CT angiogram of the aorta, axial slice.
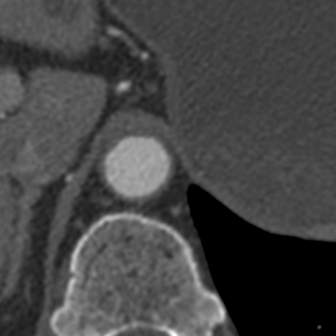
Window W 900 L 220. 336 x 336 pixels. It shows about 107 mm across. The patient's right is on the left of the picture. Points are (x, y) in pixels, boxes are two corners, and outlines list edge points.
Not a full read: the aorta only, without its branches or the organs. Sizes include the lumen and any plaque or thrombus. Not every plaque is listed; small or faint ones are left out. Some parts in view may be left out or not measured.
Aorta:
Aorta (105, 137)-(169, 195): no aneurysm, dissection or stenosis, 21 x 19 mm. Patent lumen: near 330 HU.
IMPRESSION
No aneurysm, dissection or stenosis here.